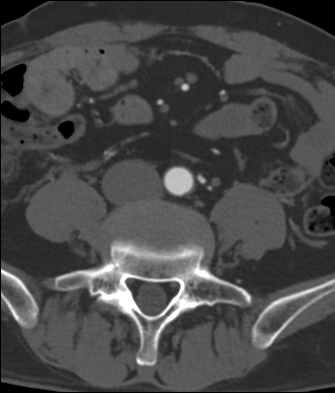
Axial CT angiography image of the abdomen.
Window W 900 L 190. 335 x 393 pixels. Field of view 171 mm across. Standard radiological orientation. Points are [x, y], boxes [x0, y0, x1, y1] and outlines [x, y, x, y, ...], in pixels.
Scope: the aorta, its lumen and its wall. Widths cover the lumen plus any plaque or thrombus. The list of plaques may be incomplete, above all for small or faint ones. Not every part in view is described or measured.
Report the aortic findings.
Abdominal aorta [165, 168, 192, 194]: single lumen, without aneurysm or stenosis, 15 x 14 mm.